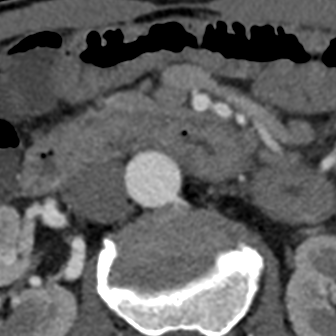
Transverse CT angiography image through the abdomen.
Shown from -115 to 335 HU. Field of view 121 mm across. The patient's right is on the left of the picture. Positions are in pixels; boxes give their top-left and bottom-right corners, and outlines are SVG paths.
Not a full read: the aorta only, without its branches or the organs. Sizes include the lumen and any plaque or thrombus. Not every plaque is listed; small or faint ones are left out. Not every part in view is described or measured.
Aorta:
Abdominal aorta x1=126 y1=152 x2=179 y2=207: not aneurysmal, dissected or narrowed, about 20 mm across.
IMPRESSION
No aneurysm, dissection or stenosis here.